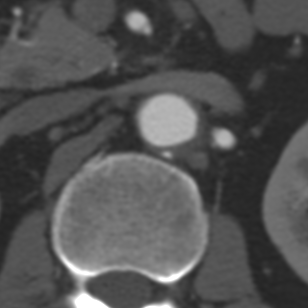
CT angiography of the abdomen, axial slice.
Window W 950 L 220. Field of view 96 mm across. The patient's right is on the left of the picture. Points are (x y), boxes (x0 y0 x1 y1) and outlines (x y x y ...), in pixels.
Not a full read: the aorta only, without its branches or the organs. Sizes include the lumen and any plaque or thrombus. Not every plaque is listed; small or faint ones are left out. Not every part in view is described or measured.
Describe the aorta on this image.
Abdominal aorta: outline (164 92 188 97 203 116 201 140 181 156 158 154 140 132 140 108 151 97)
- finding: not aneurysmal, dissected or narrowed
- size: measuring 21 by 20 mm
- contrast-filled lumen: (167 119), about 410 HU
- non-calcified wall material: (183 149), on the left posterior side, near 40 HU